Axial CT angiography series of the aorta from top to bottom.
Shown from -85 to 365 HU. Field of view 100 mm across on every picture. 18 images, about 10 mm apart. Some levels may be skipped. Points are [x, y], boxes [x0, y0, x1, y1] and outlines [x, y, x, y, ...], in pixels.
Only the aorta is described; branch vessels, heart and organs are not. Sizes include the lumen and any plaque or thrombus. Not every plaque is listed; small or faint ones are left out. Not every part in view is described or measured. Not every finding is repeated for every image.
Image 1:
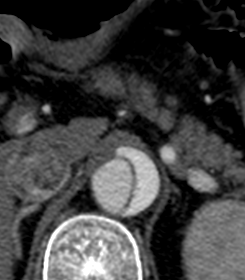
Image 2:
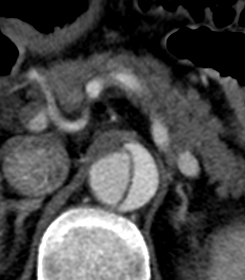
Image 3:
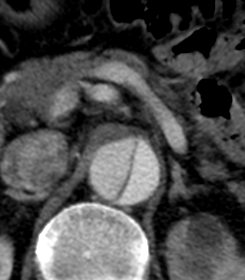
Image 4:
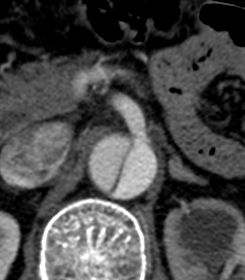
Image 1. Aorta outline [118, 148, 133, 148, 143, 153, 153, 163, 158, 177, 154, 197, 142, 210, 131, 215, 108, 210, 98, 200, 93, 188, 96, 162, 105, 153]: dissection, with two lumens, diameter about 27 mm. True lumen: [116, 176], along the right wall. False lumen: [147, 180], along the left wall, about 250 HU. Non-calcified wall material: [109, 157], on the right anterior side.
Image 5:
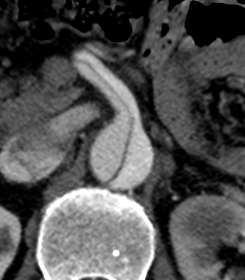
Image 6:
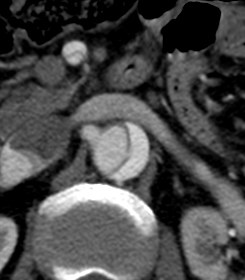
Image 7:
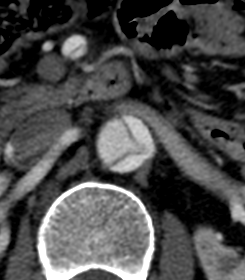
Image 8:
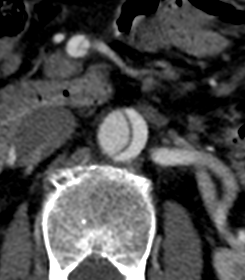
Image 6. Aorta outline [126, 122, 136, 122, 145, 134, 148, 158, 133, 177, 116, 180, 96, 163, 91, 136, 111, 127, 120, 127]: dissection, diameter about 23 mm. True lumen: [110, 149], on the right side. False lumen: [138, 153], along the left wall, about 260 HU.
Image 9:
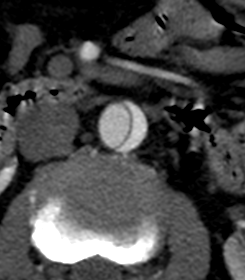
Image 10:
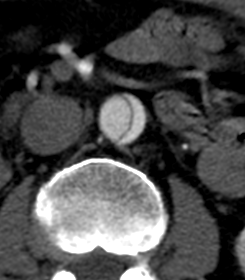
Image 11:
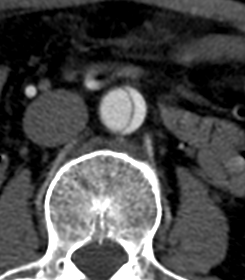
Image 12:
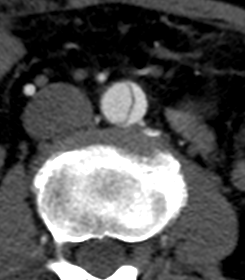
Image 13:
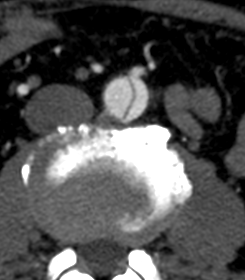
Image 11. Abdominal aorta outline [118, 89, 134, 89, 145, 103, 143, 121, 133, 131, 110, 128, 101, 117, 103, 99]: dissection, diameter about 18 mm. True lumen: [116, 110], on the right side. False lumen: [139, 111], along the left wall, about 270 HU.
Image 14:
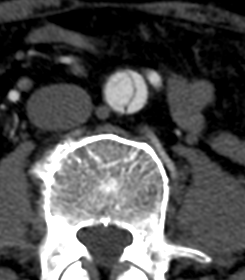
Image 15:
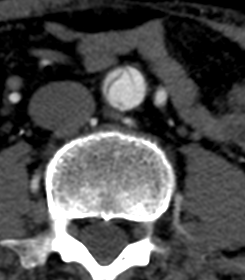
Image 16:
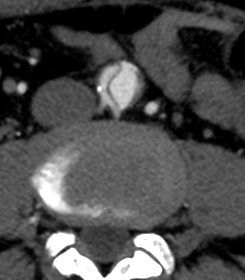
Image 14. Abdominal aorta outline [116, 73, 136, 73, 143, 80, 146, 98, 135, 111, 119, 111, 108, 103, 106, 84]: dissected, with a true and a false lumen, diameter about 17 mm. True lumen: [119, 90], on the right side. False lumen: [139, 96], on the left side, about 260 HU.
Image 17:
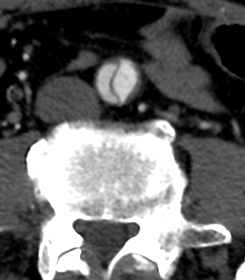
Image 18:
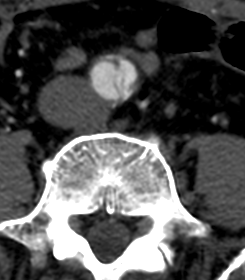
Image 17. Abdominal aorta outline [121, 61, 128, 61, 133, 66, 136, 82, 122, 101, 107, 100, 98, 90, 98, 76, 107, 64]: dissection, measuring 18 by 15 mm. True lumen: [105, 76], on the right side. False lumen: [125, 80], on the left side, near 270 HU.
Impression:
Dissection of the aorta, seen from images 1 to 18, widest on image 3 (short axis about 27 mm).